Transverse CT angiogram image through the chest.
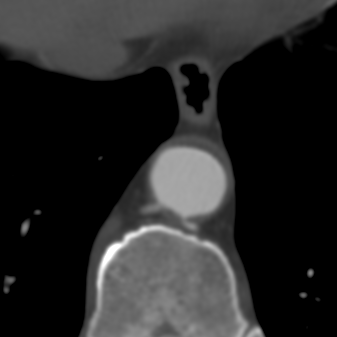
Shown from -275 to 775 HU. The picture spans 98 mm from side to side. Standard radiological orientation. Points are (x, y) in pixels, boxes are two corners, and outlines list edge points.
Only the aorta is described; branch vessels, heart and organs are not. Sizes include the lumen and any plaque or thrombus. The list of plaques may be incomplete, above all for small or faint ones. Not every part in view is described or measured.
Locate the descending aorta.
(146, 136)-(232, 220).
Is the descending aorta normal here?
No aneurysm, dissection or stenosis.
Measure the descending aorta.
Measuring 27 by 25 mm.
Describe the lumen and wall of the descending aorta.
Lumen: (188, 181), about 400 HU. Non-calcified plaque or thrombus: outline (169, 136) (214, 139) (232, 164) (232, 179) (226, 178) (224, 167) (206, 149) (190, 144) (164, 147), along the left anterior wall; (228, 197), on the left posterior side.